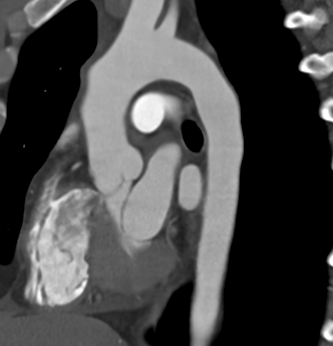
CT angiogram, oblique sagittal view along the aortic arch.
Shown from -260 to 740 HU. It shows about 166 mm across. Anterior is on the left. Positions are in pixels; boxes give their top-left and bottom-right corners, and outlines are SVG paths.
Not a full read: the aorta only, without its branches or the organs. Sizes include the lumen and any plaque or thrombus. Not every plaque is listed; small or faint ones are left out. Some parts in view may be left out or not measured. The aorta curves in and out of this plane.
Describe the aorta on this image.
[{"segment": "aorta from the ascending part to the descending thoracic part", "location": "outline M131 19L156 26L175 21L174 37L212 61L237 102L242 150L236 204L204 345H194L191 315L207 199L208 134L191 89L158 77L129 99L126 141L143 162L135 179L95 182L90 170L86 133L93 131L86 130L81 112L89 71Z", "finding": "unremarkable", "size": "up to about 29 mm wide on this picture"}]